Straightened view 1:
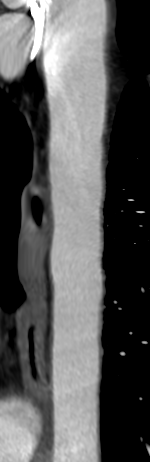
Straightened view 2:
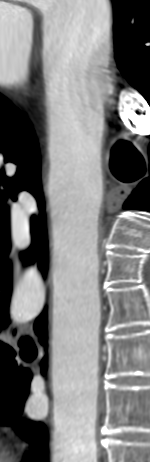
CT angiogram: the aorta straightened along its center line, two perpendicular views.
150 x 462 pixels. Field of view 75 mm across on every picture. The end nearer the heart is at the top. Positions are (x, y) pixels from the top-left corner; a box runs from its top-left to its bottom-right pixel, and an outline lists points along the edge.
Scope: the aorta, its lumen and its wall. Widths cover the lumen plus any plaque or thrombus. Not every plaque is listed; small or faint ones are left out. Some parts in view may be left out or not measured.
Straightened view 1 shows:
Aorta from the ascending part to the descending thoracic part (37, 0)-(107, 461): single lumen, without aneurysm or stenosis, greatest width here about 30 mm.
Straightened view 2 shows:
Aorta from the ascending part to the descending thoracic part outline (22, 0) (106, 0) (108, 4) (109, 53) (105, 74) (110, 77) (111, 88) (101, 102) (102, 198) (96, 227) (98, 267) (103, 272) (97, 340) (96, 461) (53, 461) (50, 279) (54, 245) (52, 208) (47, 190) (51, 166) (43, 59) (44, 22) (42, 12): single lumen, without aneurysm or stenosis, greatest width here about 32 mm. Non-calcified wall material: (100, 276).
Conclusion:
No aneurysm, dissection or stenosis here. Atherosclerosis, with non-calcified plaque or thrombus.